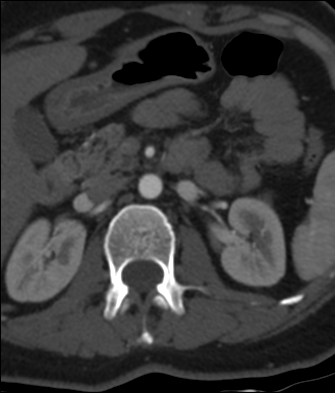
CT angiogram of the abdomen, axial slice.
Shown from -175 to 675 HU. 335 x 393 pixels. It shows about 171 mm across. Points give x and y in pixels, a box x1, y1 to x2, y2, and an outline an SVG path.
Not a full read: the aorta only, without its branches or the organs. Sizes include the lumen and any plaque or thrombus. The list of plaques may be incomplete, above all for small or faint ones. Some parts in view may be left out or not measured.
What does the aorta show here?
Abdominal aorta outline M147 176H154L160 183V189L154 195H145L140 190V182Z: unremarkable, measuring 11 by 10 mm.